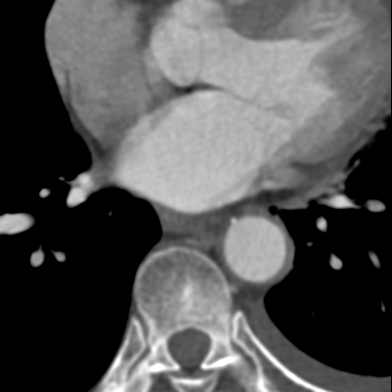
Transverse CT angiogram image through the chest.
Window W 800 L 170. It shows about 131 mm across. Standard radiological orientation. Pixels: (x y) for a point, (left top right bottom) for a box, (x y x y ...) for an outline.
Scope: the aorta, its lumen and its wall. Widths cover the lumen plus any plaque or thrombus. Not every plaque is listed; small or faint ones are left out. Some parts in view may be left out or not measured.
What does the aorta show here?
Descending aorta outline (245 216 261 216 274 224 285 238 281 267 263 281 240 277 226 261 224 241 230 223): single lumen, without aneurysm or stenosis, diameter about 22 mm.